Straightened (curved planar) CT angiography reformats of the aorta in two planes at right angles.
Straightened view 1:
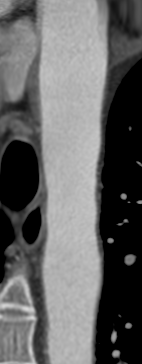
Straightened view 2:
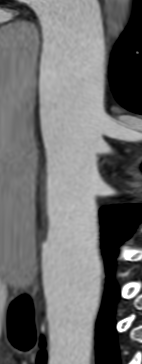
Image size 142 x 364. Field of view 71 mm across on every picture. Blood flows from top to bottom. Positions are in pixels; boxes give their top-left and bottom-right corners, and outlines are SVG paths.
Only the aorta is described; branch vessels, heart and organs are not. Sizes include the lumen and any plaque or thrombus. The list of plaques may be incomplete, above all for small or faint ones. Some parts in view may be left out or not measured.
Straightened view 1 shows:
Aorta from the ascending part to the descending thoracic part x1=39 y1=0 x2=106 y2=363: not aneurysmal, dissected or narrowed, up to about 32 mm wide on this picture.
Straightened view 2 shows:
Aorta from the ascending part to the descending thoracic part outline M19 0H95L99 11L102 109L116 125L102 137L103 152L94 156L97 174L107 190L96 194L93 203L102 277L89 363H49L42 276V249L50 220L49 160L40 95L45 39L40 16L30 3Z: no aneurysm, dissection or stenosis, up to about 32 mm wide on this picture.
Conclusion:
No aneurysm, dissection or stenosis here.